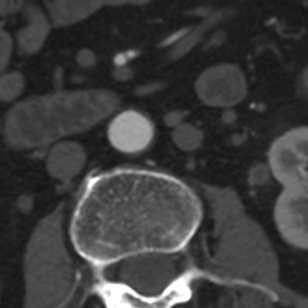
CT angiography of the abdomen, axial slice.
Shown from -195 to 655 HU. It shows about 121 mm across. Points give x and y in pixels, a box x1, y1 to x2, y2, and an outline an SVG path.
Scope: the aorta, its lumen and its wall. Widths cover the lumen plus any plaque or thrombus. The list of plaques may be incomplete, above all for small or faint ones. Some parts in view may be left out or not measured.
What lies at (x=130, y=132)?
Patent lumen of the abdominal aorta.
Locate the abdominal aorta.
x1=110 y1=112 x2=151 y2=152.
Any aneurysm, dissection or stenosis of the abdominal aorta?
Not aneurysmal, dissected or narrowed.
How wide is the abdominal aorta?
About 16 mm across.
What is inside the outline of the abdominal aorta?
Patent lumen: about 340 HU.